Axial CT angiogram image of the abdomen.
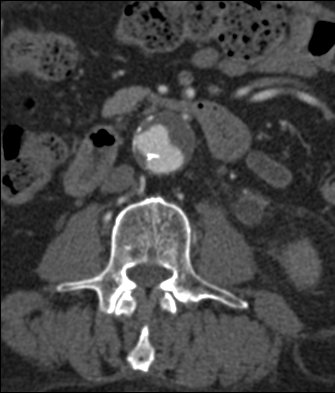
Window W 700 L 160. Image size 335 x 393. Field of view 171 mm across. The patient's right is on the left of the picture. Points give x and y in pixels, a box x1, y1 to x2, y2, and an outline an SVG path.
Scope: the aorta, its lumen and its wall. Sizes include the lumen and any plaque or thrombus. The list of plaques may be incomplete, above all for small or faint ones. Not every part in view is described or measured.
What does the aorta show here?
Abdominal aorta: outline M151 115H172L189 127L192 135V150L185 163L174 171H151L132 151L136 130Z
- finding: aneurysm
- size: about 30 mm across
- lumen: (x=156, y=141)
- non-calcified plaque or thrombus: (x=140, y=154), on the right posterior side; outline M156 115H172L185 123L184 129L192 135V150L185 162L182 161L181 152L169 144L168 133L163 126L158 124L146 131L143 130L144 126L151 123Z, along the left anterior wall
- wall calcification: (x=150, y=156), on the right posterior side